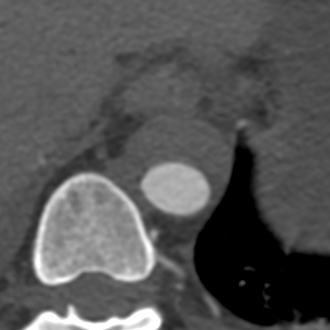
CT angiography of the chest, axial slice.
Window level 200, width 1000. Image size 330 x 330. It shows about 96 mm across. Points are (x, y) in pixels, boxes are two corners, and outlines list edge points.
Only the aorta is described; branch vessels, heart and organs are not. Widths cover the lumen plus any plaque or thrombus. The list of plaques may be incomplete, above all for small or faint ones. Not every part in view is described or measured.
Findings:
Descending thoracic aorta (128, 112)-(226, 214): dissected segment, diameter about 29 mm. True lumen: (176, 188), along the posterior wall. Non-calcified plaque or thrombus: (179, 138), on the anterior side.
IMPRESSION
Dissection of the descending thoracic aorta.